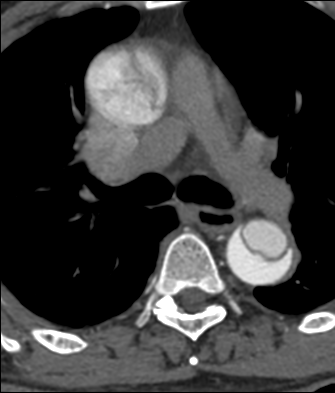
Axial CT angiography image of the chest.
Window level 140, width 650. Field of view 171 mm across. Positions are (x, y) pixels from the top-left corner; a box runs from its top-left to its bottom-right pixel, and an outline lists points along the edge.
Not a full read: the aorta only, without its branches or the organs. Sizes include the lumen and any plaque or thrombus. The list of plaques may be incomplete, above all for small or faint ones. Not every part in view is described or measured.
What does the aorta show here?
Ascending aorta: outline (135, 50) (148, 51) (155, 56) (164, 72) (167, 94) (163, 110) (156, 120) (151, 123) (143, 123) (133, 131) (126, 131) (97, 116) (86, 88) (86, 77) (94, 59) (103, 52)
- finding: dissected, with a true and a false lumen
- size: diameter about 42 mm
- true lumen: outline (135, 50) (144, 50) (149, 55) (155, 56) (164, 72) (167, 94) (161, 112) (156, 105) (153, 93) (155, 90) (149, 85) (139, 66), along the left anterior wall, near 250 HU
- false lumen: outline (117, 51) (130, 52) (135, 59) (154, 95) (155, 103) (151, 105) (151, 108) (156, 106) (160, 114) (151, 123) (136, 125) (131, 131) (123, 130) (98, 117) (86, 88) (89, 68) (97, 56) (103, 52), near 290 HU
Descending aorta: outline (255, 214) (269, 214) (282, 219) (294, 231) (294, 239) (299, 246) (299, 260) (290, 278) (269, 290) (256, 290) (243, 285) (231, 273) (225, 259) (225, 244) (229, 233) (242, 219)
- finding: dissected, with a true and a false lumen
- size: measuring 40 by 38 mm
- true lumen: outline (252, 220) (271, 221) (286, 236) (286, 249) (279, 256) (264, 259) (252, 249) (250, 251) (245, 247) (243, 243) (245, 240) (241, 239) (238, 226) (244, 227), on the anterior side, about 290 HU
- false lumen: outline (237, 228) (244, 247) (266, 262) (279, 261) (288, 250) (292, 251) (289, 261) (291, 264) (281, 278) (273, 283) (252, 285) (233, 273) (225, 253) (228, 240), on the right posterior side, about 380 HU
- non-calcified wall material: outline (255, 214) (269, 214) (282, 219) (294, 231) (294, 239) (299, 246) (299, 260) (290, 278) (269, 290) (256, 290) (254, 287) (273, 284) (281, 279) (292, 264) (293, 250) (287, 246) (287, 236) (271, 220) (252, 219) (244, 225) (239, 223) (242, 219), along the left wall, near 60 HU
The ascending aorta is involved: Stanford type A.